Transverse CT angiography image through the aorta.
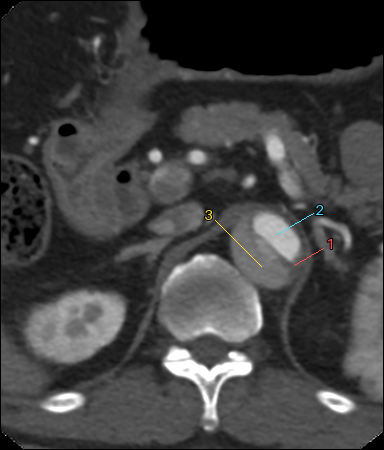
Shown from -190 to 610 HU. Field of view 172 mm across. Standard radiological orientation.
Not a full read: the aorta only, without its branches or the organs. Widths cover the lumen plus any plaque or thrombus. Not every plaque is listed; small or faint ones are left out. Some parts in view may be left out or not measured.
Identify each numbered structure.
1. Non-calcified wall material in the aorta.
2. True lumen of the aorta.
3. False lumen of the aorta.
Dissection of the aorta.